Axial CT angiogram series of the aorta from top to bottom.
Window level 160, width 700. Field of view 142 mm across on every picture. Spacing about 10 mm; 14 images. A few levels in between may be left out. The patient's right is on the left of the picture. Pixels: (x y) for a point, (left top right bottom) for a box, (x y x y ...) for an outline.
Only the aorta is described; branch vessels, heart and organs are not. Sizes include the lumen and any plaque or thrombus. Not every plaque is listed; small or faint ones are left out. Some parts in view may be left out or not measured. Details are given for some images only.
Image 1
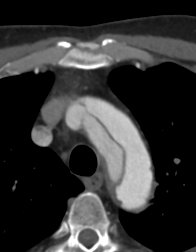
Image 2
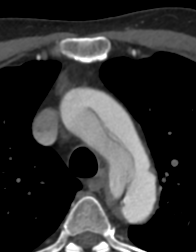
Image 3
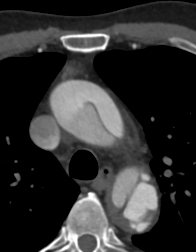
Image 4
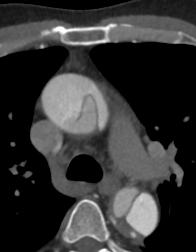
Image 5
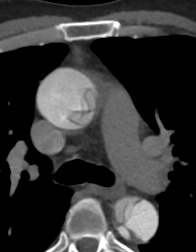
Image 5. Ascending aorta (38 68 94 128): dissection, with two lumens, measuring 44 by 41 mm. True lumen: (77 117), on the left posterior side; (90 97), on the left side. False lumen: (58 95), about 290 HU. Descending thoracic aorta (112 197 157 241): dissected, with a true and a false lumen, diameter about 33 mm. True lumen: (123 203), along the right anterior wall. False lumen: (144 222), along the left posterior wall, about 350 HU. Non-calcified wall material: (116 223), on the right side; (132 238), on the posterior side.
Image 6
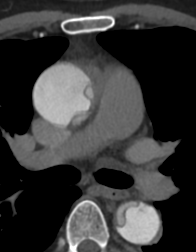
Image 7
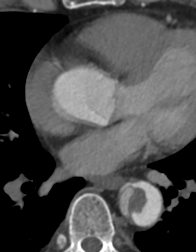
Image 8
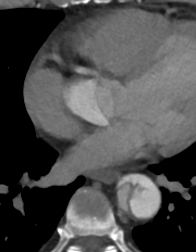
Image 6. Ascending aorta (33 66 92 127): dissected, with a true and a false lumen, measuring 44 by 42 mm. True lumen: (89 91), on the left side. False lumen: (58 94), about 300 HU. Descending thoracic aorta (114 201 159 244): dissected, with a true and a false lumen, measuring 34 by 30 mm. True lumen: (120 217), on the right anterior side. False lumen: (142 227), about 330 HU. Non-calcified wall material: (116 220), on the right side.
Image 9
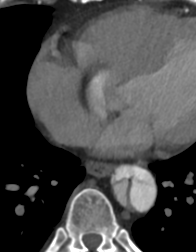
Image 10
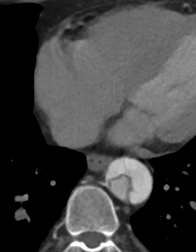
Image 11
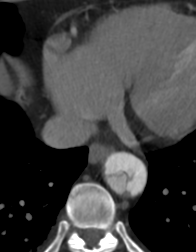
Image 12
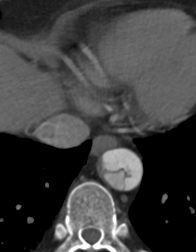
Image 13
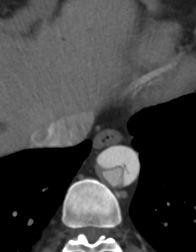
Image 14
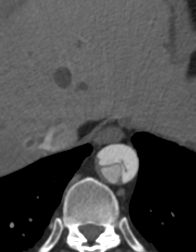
Image 12. Descending thoracic aorta (98 148 142 189): dissected, with a true and a false lumen, measuring 33 by 29 mm. True lumen: (115 179), on the right posterior side. False lumen: (121 159), along the left anterior wall, near 300 HU. Non-calcified wall material: (102 171), on the right side; (126 175), on the left posterior side.
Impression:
Dissection of the ascending aorta, aortic arch and descending thoracic aorta, seen from images 1 to 14, widest on image 6 (short axis about 42 mm). Stanford type A dissection, since it involves the ascending aorta.